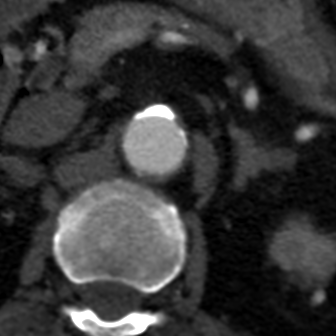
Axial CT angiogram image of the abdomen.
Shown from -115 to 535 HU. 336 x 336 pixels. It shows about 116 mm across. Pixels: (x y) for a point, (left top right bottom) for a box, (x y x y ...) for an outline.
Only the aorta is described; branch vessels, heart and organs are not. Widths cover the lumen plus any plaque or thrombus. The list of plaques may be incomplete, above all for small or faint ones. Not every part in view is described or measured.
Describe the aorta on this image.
Abdominal aorta: (122 105 189 183)
- finding: no aneurysm, dissection or stenosis
- size: diameter about 25 mm
- patent lumen: outline (148 120 161 120 175 127 181 158 167 170 151 171 134 166 124 148 128 129)
- non-calcified wall material: (152 177), on the posterior side
- wall calcification: (162 110), along the anterior wall